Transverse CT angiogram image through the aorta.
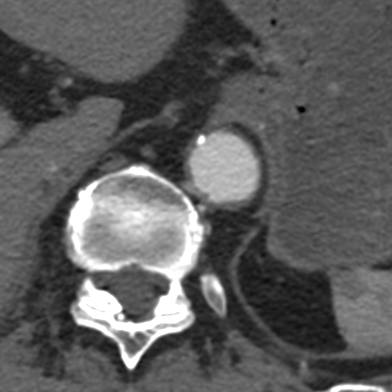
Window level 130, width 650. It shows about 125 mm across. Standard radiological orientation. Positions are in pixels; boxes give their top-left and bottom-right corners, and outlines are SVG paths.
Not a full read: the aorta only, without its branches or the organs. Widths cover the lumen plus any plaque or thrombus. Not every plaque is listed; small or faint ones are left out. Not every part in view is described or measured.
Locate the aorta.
x1=185 y1=134 x2=258 y2=210.
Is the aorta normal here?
No aneurysm, dissection or stenosis.
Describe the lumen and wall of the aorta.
Contrast-filled lumen: outline M212 134L234 136L249 149L255 161V181L244 198L211 200L210 195L195 184L191 172L193 151Z. Non-calcified wall material: outline M188 177L209 195L208 202L189 189Z, on the right posterior side; outline M254 189L258 190V199L241 210H219L212 206L213 201L244 199Z, along the left posterior wall.
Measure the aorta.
26 x 22 mm.